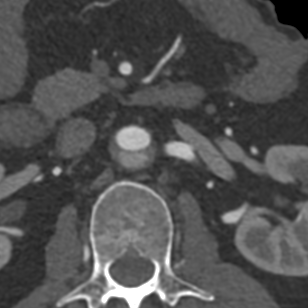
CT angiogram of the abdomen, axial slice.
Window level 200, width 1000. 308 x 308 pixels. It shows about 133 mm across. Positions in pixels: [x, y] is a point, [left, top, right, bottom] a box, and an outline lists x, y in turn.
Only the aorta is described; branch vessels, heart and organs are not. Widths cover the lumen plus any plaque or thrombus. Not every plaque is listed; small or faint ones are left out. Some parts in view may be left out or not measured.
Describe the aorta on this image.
Abdominal aorta [110, 126, 156, 166]: dissected, with a true and a false lumen, 21 x 18 mm. True lumen: outline [131, 126, 142, 128, 150, 135, 150, 142, 146, 147, 141, 147, 137, 155, 134, 155, 133, 149, 121, 148, 115, 139, 120, 129, 127, 128, 131, 131], along the anterior wall. False lumen: outline [131, 152, 134, 156, 144, 153, 147, 157, 142, 164, 125, 166, 120, 153], on the posterior side, near 210 HU. Non-calcified plaque or thrombus: outline [113, 138, 122, 150, 119, 153, 120, 161, 110, 153, 110, 141], on the right side; outline [152, 141, 156, 144, 156, 156, 143, 166, 143, 162, 148, 159, 143, 151], along the left wall.